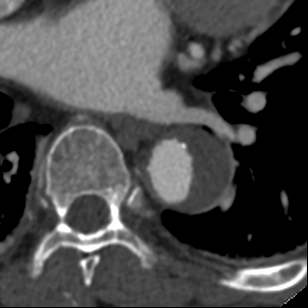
Transverse CT angiogram image through the chest.
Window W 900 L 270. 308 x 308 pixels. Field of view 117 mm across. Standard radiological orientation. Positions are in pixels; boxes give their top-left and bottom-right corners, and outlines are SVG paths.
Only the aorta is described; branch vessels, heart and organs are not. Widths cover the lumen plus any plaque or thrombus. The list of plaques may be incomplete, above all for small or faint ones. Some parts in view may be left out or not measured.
FINDINGS
Descending aorta outline M182 126L199 128L215 137L226 151L229 163L228 181L219 197L205 208L192 212L174 210L158 201L149 190L144 174L147 152L155 140L165 132Z: non-enhancing thickening of the wall that narrows the lumen, about 33 mm across. Contrast-filled lumen: (x=172, y=173), on the right side, 35% of the cross-section. Wall thickening: (x=210, y=169), along the left wall. Calcified plaque: (x=183, y=146), along the anterior wall.
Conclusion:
Non-enhancing wall thickening of the descending aorta. Calcified plaque.